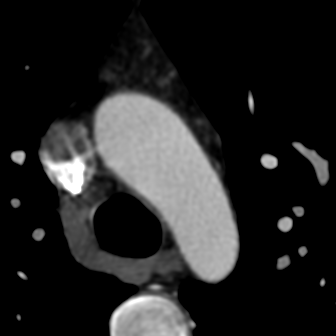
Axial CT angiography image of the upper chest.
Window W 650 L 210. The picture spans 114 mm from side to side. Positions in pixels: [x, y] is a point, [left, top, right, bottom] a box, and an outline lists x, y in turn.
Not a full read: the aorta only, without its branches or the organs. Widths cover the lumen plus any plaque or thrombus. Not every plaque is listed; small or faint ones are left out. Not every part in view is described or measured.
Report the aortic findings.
Aortic arch outline [117, 95, 142, 95, 166, 107, 187, 128, 216, 175, 236, 232, 234, 260, 220, 278, 204, 278, 190, 264, 162, 212, 107, 164, 97, 150, 97, 113, 101, 105]: normal, cut lengthwise, about 28 mm wide.